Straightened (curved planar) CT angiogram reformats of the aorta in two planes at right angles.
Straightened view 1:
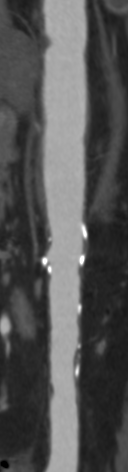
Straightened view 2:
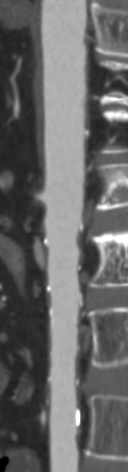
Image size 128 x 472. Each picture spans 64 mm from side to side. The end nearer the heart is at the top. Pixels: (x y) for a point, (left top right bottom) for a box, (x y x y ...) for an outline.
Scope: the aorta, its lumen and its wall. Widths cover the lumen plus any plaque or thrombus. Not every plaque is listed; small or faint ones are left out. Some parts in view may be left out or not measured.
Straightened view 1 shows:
Aorta from the descending thoracic part to the abdominal part (39 0 87 471): not aneurysmal, dissected or narrowed, greatest width here about 22 mm. Non-calcified wall material: outline (42 15 44 32 50 40 45 50 42 49 40 34 39 18); (50 389). Calcified plaque: (44 261); (76 371); (79 307); (82 259); (84 233).
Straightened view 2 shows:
Aorta from the descending thoracic part to the abdominal part (40 0 90 471): single lumen, without aneurysm or stenosis, greatest width here about 22 mm. Calcified plaque: (46 241); (49 288); (77 416).
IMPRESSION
No aneurysm, dissection or stenosis here. Atherosclerosis, with calcified and non-calcified wall material.